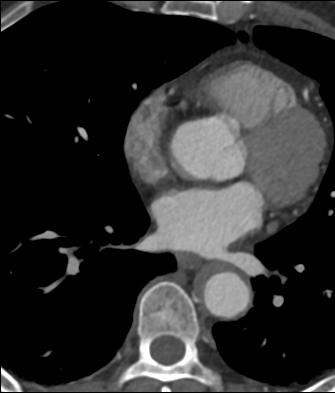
Axial CT angiogram image of the chest.
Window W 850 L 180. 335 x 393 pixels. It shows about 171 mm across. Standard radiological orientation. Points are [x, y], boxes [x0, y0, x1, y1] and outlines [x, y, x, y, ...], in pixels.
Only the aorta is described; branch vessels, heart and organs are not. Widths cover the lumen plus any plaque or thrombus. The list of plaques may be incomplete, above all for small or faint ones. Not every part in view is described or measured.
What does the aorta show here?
Proximal ascending aorta: [172, 115, 245, 180]
- finding: no aneurysm, dissection or stenosis
- size: about 33 mm wide, cut at a slant
- contrast-filled lumen: near 310 HU
Descending aorta: [195, 262, 249, 316]
- finding: non-enhancing wall thickening beside the lumen
- size: 30 x 27 mm
- contrast-filled lumen: outline [221, 272, 233, 272, 248, 288, 247, 305, 232, 316, 215, 315, 207, 308, 204, 301, 204, 289, 207, 282], on the left posterior side, taking 65% of the vessel's area, near 310 HU
- wall thickening: outline [208, 262, 231, 262, 243, 272, 248, 283, 246, 284, 233, 271, 221, 271, 206, 282, 203, 289, 203, 300, 200, 301, 195, 278, 198, 270], along the right anterior wall, about 70 HU